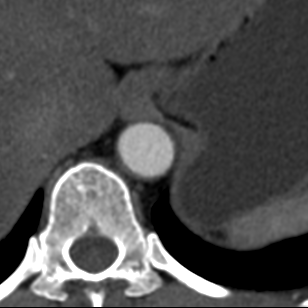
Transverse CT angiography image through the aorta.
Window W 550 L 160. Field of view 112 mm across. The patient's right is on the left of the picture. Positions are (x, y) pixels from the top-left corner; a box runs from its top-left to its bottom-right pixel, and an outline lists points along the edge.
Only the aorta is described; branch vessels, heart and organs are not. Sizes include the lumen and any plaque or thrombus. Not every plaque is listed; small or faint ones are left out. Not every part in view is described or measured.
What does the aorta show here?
Aorta: (119, 123)-(173, 175)
- finding: unremarkable
- size: 21 x 19 mm